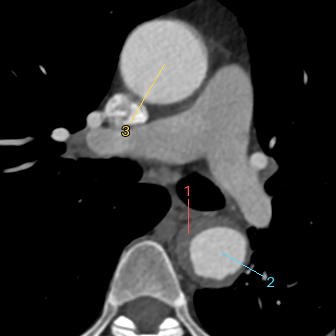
Axial CT angiography image of the chest.
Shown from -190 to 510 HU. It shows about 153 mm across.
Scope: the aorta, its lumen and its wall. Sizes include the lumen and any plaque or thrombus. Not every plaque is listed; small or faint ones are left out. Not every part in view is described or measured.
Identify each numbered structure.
1. Wall thickening in the descending thoracic aorta.
2. Contrast-filled lumen of the descending thoracic aorta.
3. Contrast-filled lumen of the ascending aorta.
Borderline calibre of the ascending aorta. Non-enhancing wall thickening of the descending thoracic aorta.